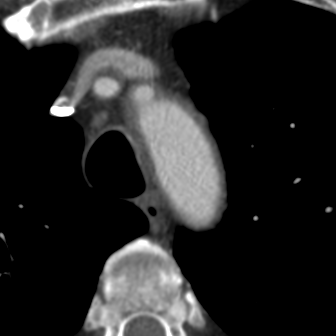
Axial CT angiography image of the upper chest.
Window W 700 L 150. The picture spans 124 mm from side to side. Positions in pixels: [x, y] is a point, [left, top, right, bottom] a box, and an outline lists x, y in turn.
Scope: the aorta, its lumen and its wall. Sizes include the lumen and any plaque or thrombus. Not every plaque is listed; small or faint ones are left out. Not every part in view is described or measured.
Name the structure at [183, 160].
Patent lumen of the aortic arch.
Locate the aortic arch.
Outline [143, 89, 150, 89, 157, 100, 177, 104, 201, 129, 210, 147, 217, 171, 219, 195, 212, 216, 206, 222, 189, 220, 173, 204, 158, 180, 155, 162, 139, 123, 137, 95].
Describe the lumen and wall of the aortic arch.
Patent lumen: about 280 HU.
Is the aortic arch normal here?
Single lumen, without aneurysm or stenosis.
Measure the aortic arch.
Seen along its length, about 21 mm in width.